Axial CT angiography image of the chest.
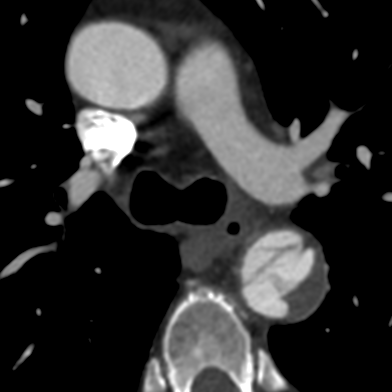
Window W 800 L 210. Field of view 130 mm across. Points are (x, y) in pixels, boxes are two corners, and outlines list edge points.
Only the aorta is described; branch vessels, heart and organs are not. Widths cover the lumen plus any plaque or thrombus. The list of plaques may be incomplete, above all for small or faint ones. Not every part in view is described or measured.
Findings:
Ascending aorta (67, 22)-(167, 114): not aneurysmal, dissected or narrowed, diameter about 32 mm. Contrast-filled lumen: near 370 HU.
Descending thoracic aorta (240, 229)-(328, 317): dissected, with a true and a false lumen, measuring 31 by 30 mm. True lumen: outline (275, 229) (292, 229) (298, 233) (301, 248) (284, 249) (271, 263) (242, 278) (240, 268) (246, 250) (261, 235), along the right anterior wall, about 390 HU. False lumen: outline (284, 250) (313, 250) (314, 264) (310, 274) (283, 297) (287, 302) (287, 314) (267, 317) (246, 302) (242, 296) (242, 282) (252, 272) (271, 264), about 410 HU. Non-calcified wall material: (305, 298), on the left posterior side.
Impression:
Dissection of the descending thoracic aorta. The ascending aorta is spared here and on the rest of the scan: Stanford type B.